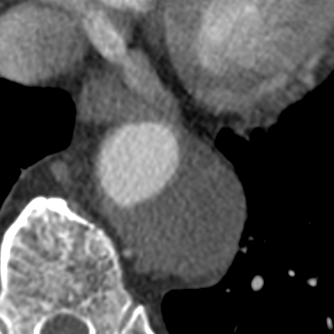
CT angiography of the chest, axial slice.
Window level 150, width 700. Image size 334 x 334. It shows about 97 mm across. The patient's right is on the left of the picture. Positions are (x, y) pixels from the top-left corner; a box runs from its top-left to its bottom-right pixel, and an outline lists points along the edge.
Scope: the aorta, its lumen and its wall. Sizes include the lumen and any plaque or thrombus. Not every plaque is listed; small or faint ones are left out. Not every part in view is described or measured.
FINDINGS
Descending aorta outline (138, 120) (164, 120) (196, 138) (207, 150) (222, 157) (236, 178) (243, 199) (243, 226) (227, 261) (206, 275) (177, 275) (136, 257) (99, 197) (96, 162) (103, 142) (125, 122): dissected segment, about 37 mm wide, cut at a slant. True lumen: outline (138, 120) (164, 120) (171, 125) (177, 134) (178, 167) (155, 197) (138, 202) (132, 209) (120, 209) (103, 192) (96, 163) (103, 142) (125, 122), along the right anterior wall. Non-calcified wall material: outline (181, 131) (224, 159) (243, 199) (243, 226) (238, 241) (227, 261) (206, 275) (177, 275) (164, 266) (143, 262) (126, 245) (102, 202) (109, 200) (110, 207) (115, 205) (132, 214) (138, 203) (153, 200) (165, 185) (171, 184) (179, 167) (177, 137), along the left posterior wall, near 40 HU.
Summary:
Dissection of the descending aorta.